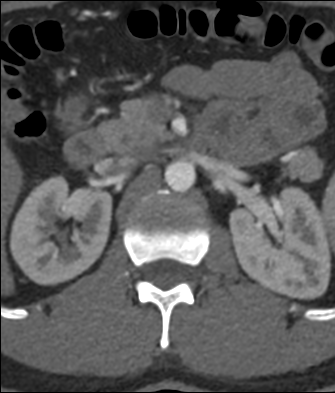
Axial CT angiogram image of the abdomen.
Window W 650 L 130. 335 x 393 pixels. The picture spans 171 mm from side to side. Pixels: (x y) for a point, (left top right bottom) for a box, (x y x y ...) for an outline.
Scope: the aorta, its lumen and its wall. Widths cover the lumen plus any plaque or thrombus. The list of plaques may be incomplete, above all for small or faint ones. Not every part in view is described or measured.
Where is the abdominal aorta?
(165 161 194 190).
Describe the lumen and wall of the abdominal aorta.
Lumen: about 270 HU.
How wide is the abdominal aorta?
16 x 15 mm.
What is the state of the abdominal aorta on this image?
Normal.